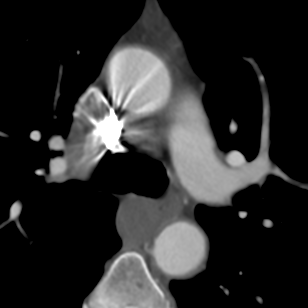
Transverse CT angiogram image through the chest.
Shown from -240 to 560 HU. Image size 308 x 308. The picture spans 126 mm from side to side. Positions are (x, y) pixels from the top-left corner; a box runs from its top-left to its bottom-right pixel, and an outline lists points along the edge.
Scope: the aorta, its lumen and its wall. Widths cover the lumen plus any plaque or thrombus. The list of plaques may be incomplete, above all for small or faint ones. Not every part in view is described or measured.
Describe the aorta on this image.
Ascending aorta: (106, 47)-(171, 116)
- finding: no aneurysm, dissection or stenosis
- size: measuring 30 by 26 mm
Descending aorta: (152, 222)-(204, 275)
- finding: single lumen, without aneurysm or stenosis
- size: 23 x 20 mm